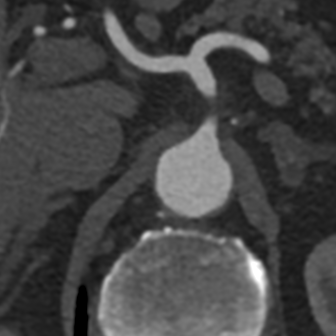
Transverse CT angiography image through the aorta.
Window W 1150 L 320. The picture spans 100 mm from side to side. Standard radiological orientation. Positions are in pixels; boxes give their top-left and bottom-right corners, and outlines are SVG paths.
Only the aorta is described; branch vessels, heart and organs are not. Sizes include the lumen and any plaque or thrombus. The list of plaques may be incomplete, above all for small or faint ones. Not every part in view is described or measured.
FINDINGS
Aorta x1=157 y1=133 x2=229 y2=214: no aneurysm, dissection or stenosis, measuring 24 by 22 mm.
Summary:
No aneurysm, dissection or stenosis here.